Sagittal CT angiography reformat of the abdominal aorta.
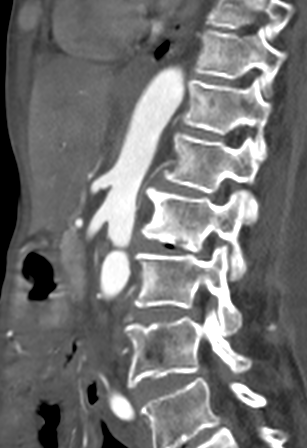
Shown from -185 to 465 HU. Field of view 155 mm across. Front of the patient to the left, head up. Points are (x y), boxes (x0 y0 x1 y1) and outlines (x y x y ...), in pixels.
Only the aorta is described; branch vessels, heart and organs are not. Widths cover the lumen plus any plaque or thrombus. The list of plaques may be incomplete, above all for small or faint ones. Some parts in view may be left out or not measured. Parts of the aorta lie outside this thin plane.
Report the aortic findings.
[{"segment": "aorta from the diaphragm to the abdominal part", "location": "outline (168 70 176 70 180 73 181 97 157 136 152 155 136 190 135 209 129 237 125 244 116 244 109 235 109 222 105 218 107 199 112 189 107 182 107 175 120 159 138 104 156 78 163 71)", "finding": "not aneurysmal, dissected or narrowed", "size": "up to about 16 mm wide on this picture"},
{"segment": "abdominal aorta", "location": "(101 252 128 294)", "finding": "not aneurysmal, dissected or narrowed", "size": "greatest width here about 13 mm"}]